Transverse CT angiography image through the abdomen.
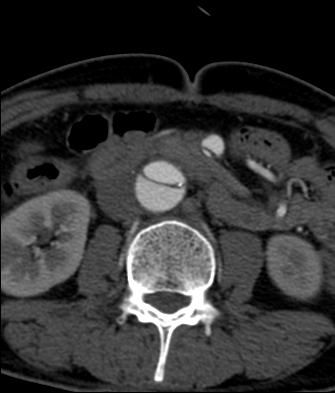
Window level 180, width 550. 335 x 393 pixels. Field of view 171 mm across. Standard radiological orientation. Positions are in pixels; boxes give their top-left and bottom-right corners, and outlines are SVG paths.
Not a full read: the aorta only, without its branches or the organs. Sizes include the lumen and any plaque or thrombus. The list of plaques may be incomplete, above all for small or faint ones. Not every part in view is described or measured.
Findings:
Abdominal aorta x1=136 y1=161 x2=184 y2=210: dissection, with two lumens, 26 x 24 mm. True lumen: outline M157 161L172 165L181 174V180L164 182L149 178L145 174L144 168Z, along the anterior wall, about 280 HU. False lumen: (x=156, y=196), on the posterior side, about 260 HU.
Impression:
Dissection of the abdominal aorta.